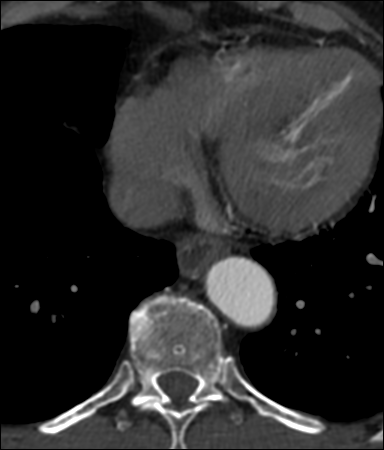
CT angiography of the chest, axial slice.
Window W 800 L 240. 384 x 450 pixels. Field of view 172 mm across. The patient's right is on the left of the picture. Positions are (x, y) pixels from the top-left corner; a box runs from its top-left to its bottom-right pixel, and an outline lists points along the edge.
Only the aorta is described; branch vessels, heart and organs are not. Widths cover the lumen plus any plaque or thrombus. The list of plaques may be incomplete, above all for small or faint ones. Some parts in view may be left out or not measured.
Aorta:
Descending thoracic aorta outline (228, 258) (243, 258) (255, 264) (269, 279) (272, 305) (260, 323) (243, 324) (235, 321) (223, 312) (209, 295) (209, 273) (216, 264): no aneurysm, dissection or stenosis, short axis about 26 mm (oblique cut). Contrast-filled lumen: near 400 HU.
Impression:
No aneurysm, dissection or stenosis here.